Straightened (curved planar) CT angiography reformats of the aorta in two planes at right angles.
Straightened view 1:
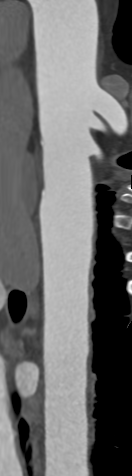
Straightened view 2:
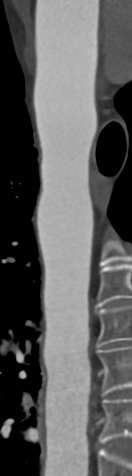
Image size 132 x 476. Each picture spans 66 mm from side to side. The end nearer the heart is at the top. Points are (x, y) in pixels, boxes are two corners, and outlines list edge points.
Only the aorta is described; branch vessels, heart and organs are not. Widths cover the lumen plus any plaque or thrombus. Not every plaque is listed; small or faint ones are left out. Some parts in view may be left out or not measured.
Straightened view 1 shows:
Aorta from the ascending part to the descending thoracic part outline (29, 0) (93, 0) (97, 17) (94, 77) (102, 90) (88, 130) (87, 157) (92, 214) (86, 288) (87, 475) (46, 475) (40, 216) (46, 179) (34, 10): no aneurysm, dissection or stenosis, greatest width here about 31 mm.
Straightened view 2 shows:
Aorta from the ascending part to the descending thoracic part outline (37, 0) (98, 1) (93, 79) (96, 125) (87, 158) (92, 225) (86, 286) (85, 353) (90, 378) (84, 431) (86, 475) (45, 475) (43, 463) (41, 398) (46, 374) (42, 363) (47, 323) (45, 261) (38, 225) (43, 149) (34, 102): no aneurysm, dissection or stenosis, greatest width here about 30 mm.
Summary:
No aneurysm, dissection or stenosis here.